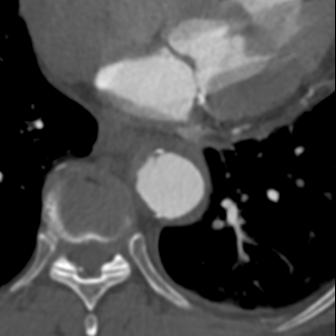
Axial CT angiogram image of the chest.
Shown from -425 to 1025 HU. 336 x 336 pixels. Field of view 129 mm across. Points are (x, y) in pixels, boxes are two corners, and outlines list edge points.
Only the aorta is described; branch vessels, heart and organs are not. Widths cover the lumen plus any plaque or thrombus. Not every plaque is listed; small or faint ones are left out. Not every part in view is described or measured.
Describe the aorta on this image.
Descending thoracic aorta (131, 139)-(207, 222): no dissection or stenosis seen; the true width is hard to judge on this cut, about 28 mm wide, cut at a slant. Patent lumen: outline (161, 152) (188, 160) (202, 178) (200, 199) (179, 217) (160, 217) (159, 212) (153, 210) (137, 190) (137, 172) (150, 157) (156, 158), about 610 HU. Non-calcified plaque or thrombus: (168, 146), along the anterior wall; (193, 213), along the left posterior wall.